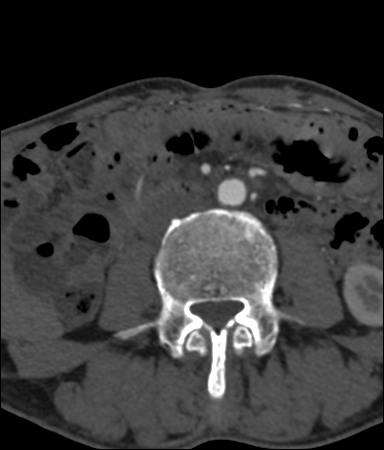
CT angiogram of the abdomen, axial slice.
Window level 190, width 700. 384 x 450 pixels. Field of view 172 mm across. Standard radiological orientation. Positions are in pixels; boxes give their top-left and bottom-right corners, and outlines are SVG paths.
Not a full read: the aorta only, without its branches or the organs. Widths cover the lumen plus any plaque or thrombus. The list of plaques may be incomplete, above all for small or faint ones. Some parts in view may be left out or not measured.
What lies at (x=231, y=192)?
Patent lumen of the abdominal aorta.
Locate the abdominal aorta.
x1=219 y1=180 x2=243 y2=203.
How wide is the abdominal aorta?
12 x 11 mm.
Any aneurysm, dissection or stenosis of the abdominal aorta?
No aneurysm, dissection or stenosis.
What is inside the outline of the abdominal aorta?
Patent lumen: about 310 HU.